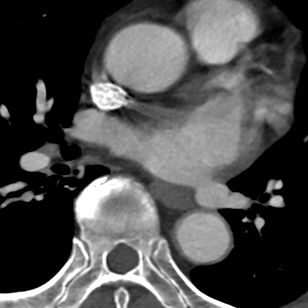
Transverse CT angiogram image through the chest.
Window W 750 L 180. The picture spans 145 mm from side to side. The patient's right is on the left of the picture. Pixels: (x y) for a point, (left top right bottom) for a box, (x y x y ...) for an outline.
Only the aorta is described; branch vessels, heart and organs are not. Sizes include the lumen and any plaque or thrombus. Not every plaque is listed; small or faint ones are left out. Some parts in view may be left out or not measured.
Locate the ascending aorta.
Outline (140 23 168 27 177 33 187 46 187 60 183 71 163 90 135 90 118 83 104 67 105 52 113 37 126 27).
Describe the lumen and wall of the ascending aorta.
Patent lumen: about 280 HU.
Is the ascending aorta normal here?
Not aneurysmal, dissected or narrowed.
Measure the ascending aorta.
Short axis about 32 mm (oblique cut).
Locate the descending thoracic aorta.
Outline (200 210 215 212 228 230 228 248 218 259 207 262 195 262 189 259 172 243 174 226 181 219).
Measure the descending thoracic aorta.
Measuring 27 by 24 mm.
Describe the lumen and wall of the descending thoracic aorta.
Patent lumen: about 290 HU.
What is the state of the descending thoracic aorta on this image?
No aneurysm, dissection or stenosis.